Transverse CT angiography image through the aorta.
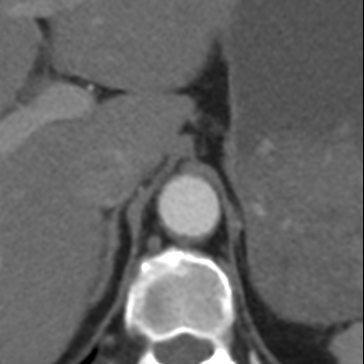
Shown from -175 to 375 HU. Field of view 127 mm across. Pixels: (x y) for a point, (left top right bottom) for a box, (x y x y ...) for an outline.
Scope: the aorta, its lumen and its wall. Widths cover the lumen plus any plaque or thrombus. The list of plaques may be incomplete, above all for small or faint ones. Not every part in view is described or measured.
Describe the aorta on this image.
Aorta (159 174 217 242): single lumen, without aneurysm or stenosis, 25 x 21 mm. Lumen: about 220 HU.